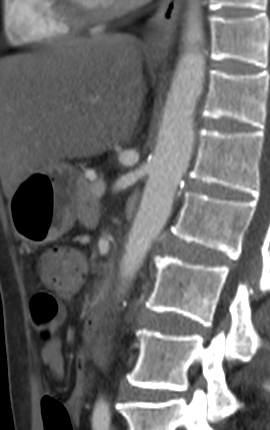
CT angiogram of the abdomen, sagittal view.
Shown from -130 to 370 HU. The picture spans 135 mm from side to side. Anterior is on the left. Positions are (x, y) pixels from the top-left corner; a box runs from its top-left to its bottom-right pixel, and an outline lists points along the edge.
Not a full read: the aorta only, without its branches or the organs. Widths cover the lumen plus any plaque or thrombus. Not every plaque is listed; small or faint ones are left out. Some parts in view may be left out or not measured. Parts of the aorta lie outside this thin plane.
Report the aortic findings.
Aorta from the diaphragm to the abdominal part outline (192, 27) (199, 27) (203, 36) (206, 59) (191, 113) (192, 147) (181, 173) (185, 183) (177, 188) (180, 192) (174, 194) (169, 214) (139, 266) (131, 276) (123, 276) (126, 244) (147, 187) (168, 96) (181, 62) (175, 53) (180, 36): no aneurysm, dissection or stenosis, cut off-center by this plane. Non-calcified wall material: outline (181, 36) (186, 36) (190, 44) (195, 44) (202, 37) (203, 51) (206, 56) (203, 57) (197, 51) (187, 51) (182, 59) (177, 59) (175, 53) (179, 51). Wall calcification: (182, 184).